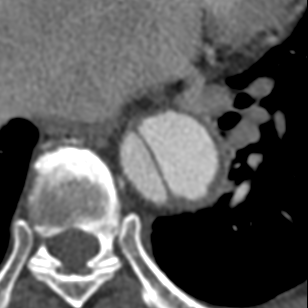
CT angiogram of the chest, axial slice.
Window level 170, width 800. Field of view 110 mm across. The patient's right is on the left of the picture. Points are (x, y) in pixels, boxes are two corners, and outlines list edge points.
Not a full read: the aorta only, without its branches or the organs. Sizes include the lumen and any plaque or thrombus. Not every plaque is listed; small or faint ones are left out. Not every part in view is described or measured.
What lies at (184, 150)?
False lumen of the descending aorta.
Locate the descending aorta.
(121, 110)-(223, 203).
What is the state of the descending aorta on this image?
Dissection.
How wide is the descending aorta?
Measuring 37 by 33 mm.
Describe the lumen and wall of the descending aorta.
True lumen: outline (129, 131) (138, 132) (144, 139) (151, 157) (179, 193) (177, 197) (168, 190) (166, 201) (155, 203) (145, 199) (126, 178) (121, 166) (121, 142), along the right posterior wall, about 310 HU. False lumen: outline (166, 110) (184, 112) (201, 123) (219, 152) (219, 167) (208, 193) (200, 201) (188, 201) (182, 196) (137, 129) (143, 118), on the left anterior side, about 360 HU.